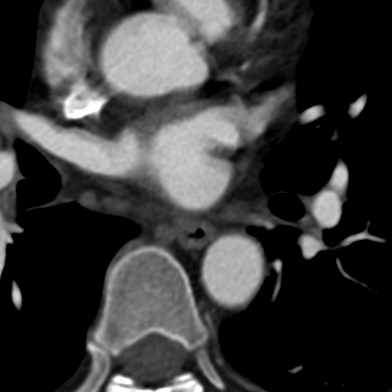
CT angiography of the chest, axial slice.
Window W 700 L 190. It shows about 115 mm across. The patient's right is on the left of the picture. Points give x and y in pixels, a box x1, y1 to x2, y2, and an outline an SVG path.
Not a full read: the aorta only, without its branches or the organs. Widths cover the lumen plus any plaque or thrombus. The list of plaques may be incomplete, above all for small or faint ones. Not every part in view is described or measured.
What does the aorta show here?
Ascending aorta (x=125, y=59): no dissection or stenosis seen.
Descending aorta outline M223 235L249 237L263 258L258 288L244 304L234 307L218 304L202 281V260L207 248Z: single lumen, without aneurysm or stenosis, 22 x 18 mm.